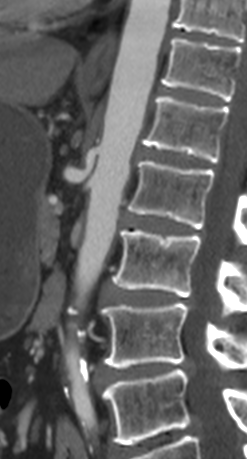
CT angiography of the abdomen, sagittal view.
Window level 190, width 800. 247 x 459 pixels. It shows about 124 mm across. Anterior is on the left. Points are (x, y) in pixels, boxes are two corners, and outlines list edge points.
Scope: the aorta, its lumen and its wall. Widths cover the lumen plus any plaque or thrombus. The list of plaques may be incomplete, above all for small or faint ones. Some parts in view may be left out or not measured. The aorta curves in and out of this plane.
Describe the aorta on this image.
Aorta from the descending thoracic part to the abdominal part outline (131, 0) (171, 0) (171, 12) (160, 42) (160, 63) (129, 157) (113, 248) (94, 281) (86, 291) (79, 291) (79, 255) (86, 235) (91, 175) (97, 165) (97, 142) (105, 128): no aneurysm, dissection or stenosis, greatest width here about 21 mm.
Abdominal aorta (63, 352)-(94, 406): no aneurysm, dissection or stenosis, cut off-center by this plane. Contrast-filled lumen: (79, 387). Non-calcified wall material: (67, 381). Calcified plaque: (66, 390); (84, 371).